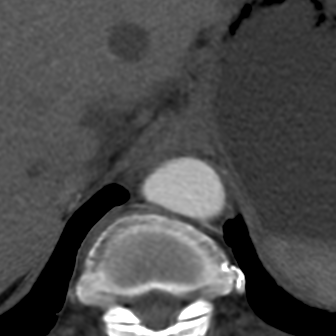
CT angiogram of the aorta, axial slice.
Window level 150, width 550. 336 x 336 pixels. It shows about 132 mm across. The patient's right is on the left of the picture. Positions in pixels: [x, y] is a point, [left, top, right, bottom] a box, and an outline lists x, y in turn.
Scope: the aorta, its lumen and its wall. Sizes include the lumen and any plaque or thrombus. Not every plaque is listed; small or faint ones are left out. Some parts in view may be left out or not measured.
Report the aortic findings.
Aorta [146, 160, 221, 216]: single lumen, without aneurysm or stenosis, short axis about 22 mm (oblique cut). Contrast-filled lumen: near 260 HU.